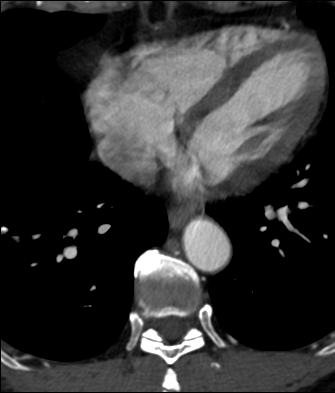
Axial CT angiography image of the chest.
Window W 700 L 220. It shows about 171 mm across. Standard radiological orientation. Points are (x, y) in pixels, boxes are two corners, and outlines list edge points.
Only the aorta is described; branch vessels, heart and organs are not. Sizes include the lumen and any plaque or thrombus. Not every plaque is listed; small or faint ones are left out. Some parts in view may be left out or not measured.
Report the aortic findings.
Descending thoracic aorta (183, 220)-(227, 269): single lumen, without aneurysm or stenosis, short axis about 21 mm (oblique cut).